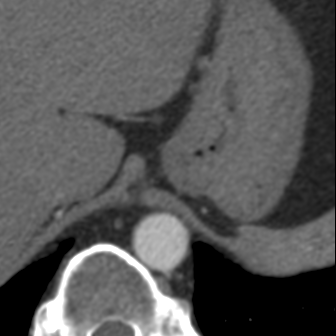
Transverse CT angiography image through the aorta.
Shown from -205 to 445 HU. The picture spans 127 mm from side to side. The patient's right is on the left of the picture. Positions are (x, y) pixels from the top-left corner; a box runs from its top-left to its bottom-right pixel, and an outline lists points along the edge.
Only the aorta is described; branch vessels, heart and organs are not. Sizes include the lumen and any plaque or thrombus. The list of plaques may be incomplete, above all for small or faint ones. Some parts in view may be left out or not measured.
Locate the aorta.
Outline (153, 215) (170, 215) (186, 231) (184, 253) (170, 269) (150, 267) (139, 258) (134, 248) (137, 228).
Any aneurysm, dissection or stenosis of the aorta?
No aneurysm, dissection or stenosis.
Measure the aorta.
About 20 mm across.
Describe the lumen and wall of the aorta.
Contrast-filled lumen: near 240 HU.